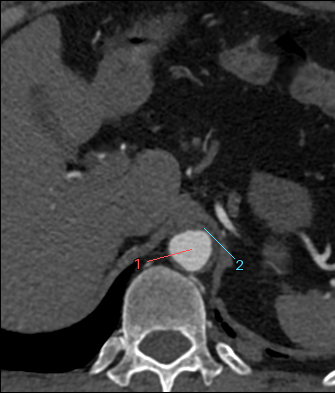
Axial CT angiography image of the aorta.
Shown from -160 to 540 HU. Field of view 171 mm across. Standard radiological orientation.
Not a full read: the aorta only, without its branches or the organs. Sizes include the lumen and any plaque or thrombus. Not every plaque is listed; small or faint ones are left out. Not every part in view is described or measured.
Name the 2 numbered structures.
1. Contrast-filled lumen of the aorta.
2. Wall thickening in the aorta.
Non-enhancing wall thickening of the aorta.